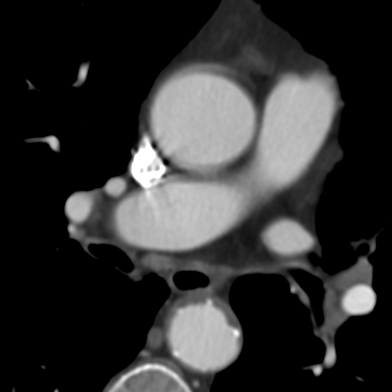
CT angiogram of the chest, axial slice.
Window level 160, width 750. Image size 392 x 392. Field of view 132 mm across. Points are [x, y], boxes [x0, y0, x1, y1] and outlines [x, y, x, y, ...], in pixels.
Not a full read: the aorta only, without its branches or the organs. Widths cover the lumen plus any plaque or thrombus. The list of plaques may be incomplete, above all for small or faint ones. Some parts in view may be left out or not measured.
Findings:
Proximal ascending aorta [152, 73, 254, 167]: no aneurysm, dissection or stenosis, 34 x 32 mm. Patent lumen: about 320 HU.
Descending aorta [170, 296, 240, 368]: not aneurysmal, dissected or narrowed, measuring 26 by 24 mm. Patent lumen: near 340 HU. Non-calcified wall material: [193, 300], on the anterior side; outline [212, 300, 224, 304, 232, 312, 235, 325, 227, 324, 223, 312, 211, 304], on the left anterior side. Calcified plaque: [236, 333], on the left side.
Impression:
No aneurysm, dissection or stenosis here. Atherosclerosis, with calcified and non-calcified wall material.